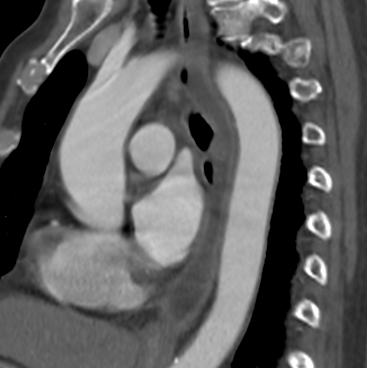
CT angiogram, oblique sagittal view along the aortic arch.
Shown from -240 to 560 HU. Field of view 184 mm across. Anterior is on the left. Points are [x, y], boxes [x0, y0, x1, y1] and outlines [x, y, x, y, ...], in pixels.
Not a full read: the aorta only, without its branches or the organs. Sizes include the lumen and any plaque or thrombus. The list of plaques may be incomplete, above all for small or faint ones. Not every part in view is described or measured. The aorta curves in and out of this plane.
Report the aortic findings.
Ascending aorta outline [156, 53, 157, 55, 159, 53, 160, 55, 162, 53, 163, 55, 165, 53, 166, 55, 174, 54, 174, 58, 138, 114, 133, 118, 127, 131, 122, 150, 124, 189, 67, 189, 61, 172, 59, 151, 80, 100, 102, 70, 116, 63, 126, 63, 132, 58, 144, 58]: single lumen, without aneurysm or stenosis, up to about 32 mm wide on this picture.
Aorta from the descending thoracic part to the diaphragm outline [224, 66, 241, 70, 253, 78, 273, 111, 279, 136, 271, 190, 274, 196, 258, 276, 231, 346, 215, 367, 170, 367, 193, 344, 213, 310, 219, 289, 230, 200, 241, 151, 236, 118, 218, 85, 218, 71]: single lumen, without aneurysm or stenosis, greatest width here about 20 mm.